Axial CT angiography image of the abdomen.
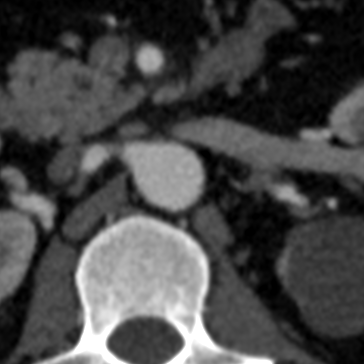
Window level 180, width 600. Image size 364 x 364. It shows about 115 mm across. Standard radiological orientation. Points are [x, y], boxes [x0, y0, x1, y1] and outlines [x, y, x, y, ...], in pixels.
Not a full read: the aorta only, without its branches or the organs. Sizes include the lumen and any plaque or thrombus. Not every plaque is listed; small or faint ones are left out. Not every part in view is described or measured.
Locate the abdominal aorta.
Outline [135, 145, 172, 145, 190, 153, 200, 165, 197, 193, 183, 207, 152, 201, 137, 182, 130, 162, 130, 150].
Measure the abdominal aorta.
Short axis about 19 mm (oblique cut).
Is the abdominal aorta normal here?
Normal.
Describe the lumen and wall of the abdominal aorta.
Lumen: near 260 HU.